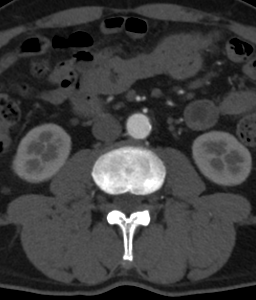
Transverse CT angiography image through the abdomen.
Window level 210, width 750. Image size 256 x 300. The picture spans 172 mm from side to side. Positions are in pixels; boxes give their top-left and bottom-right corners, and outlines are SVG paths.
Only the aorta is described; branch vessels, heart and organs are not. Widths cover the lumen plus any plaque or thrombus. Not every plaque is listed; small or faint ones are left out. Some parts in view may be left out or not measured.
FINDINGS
Abdominal aorta x1=128 y1=114 x2=149 y2=137: not aneurysmal, dissected or narrowed, measuring 16 by 15 mm. Patent lumen: about 340 HU.
Conclusion:
No aneurysm, dissection or stenosis here.